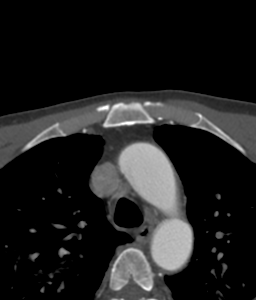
CT angiogram of the upper chest, axial slice.
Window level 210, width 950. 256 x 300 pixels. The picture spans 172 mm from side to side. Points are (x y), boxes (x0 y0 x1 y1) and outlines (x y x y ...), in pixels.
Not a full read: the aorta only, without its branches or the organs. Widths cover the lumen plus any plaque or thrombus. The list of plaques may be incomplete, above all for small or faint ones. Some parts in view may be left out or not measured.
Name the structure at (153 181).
Contrast-filled lumen of the aortic arch.
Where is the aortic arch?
Outline (135 143 148 143 159 149 166 157 175 180 177 217 185 222 191 230 191 249 188 257 180 267 173 270 165 269 158 265 154 261 151 253 151 242 154 230 168 217 168 215 142 197 120 170 120 154 125 148).
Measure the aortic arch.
Cut lengthwise, about 29 mm wide.
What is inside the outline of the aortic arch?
Contrast-filled lumen: about 400 HU.
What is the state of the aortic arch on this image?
Single lumen, without aneurysm or stenosis.